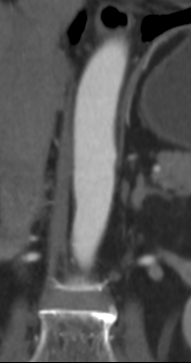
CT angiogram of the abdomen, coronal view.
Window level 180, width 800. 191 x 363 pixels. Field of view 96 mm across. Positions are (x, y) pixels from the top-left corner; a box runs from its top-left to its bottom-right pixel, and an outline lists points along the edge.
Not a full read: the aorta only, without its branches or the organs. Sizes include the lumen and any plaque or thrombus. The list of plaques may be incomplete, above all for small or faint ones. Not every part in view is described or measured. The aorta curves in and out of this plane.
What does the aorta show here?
[{"segment": "aorta from the diaphragm to the abdominal part", "location": "outline (109, 41) (122, 41) (125, 46) (124, 72) (117, 93) (113, 121) (113, 140) (116, 152) (113, 166) (113, 190) (105, 225) (92, 259) (87, 265) (81, 265) (74, 247) (76, 97) (82, 76) (92, 57)", "finding": "no aneurysm, dissection or stenosis", "size": "up to about 20 mm wide on this picture"}]